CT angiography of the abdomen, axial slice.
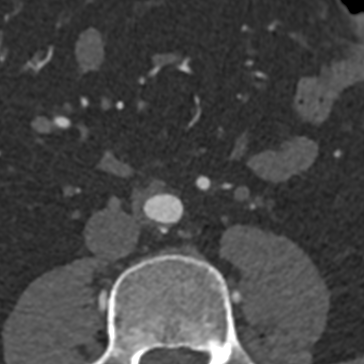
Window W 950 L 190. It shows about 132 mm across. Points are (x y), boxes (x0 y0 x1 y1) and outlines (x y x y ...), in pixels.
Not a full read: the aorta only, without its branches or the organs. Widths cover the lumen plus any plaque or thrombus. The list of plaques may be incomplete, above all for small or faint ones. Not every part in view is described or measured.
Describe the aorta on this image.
[{"segment": "abdominal aorta", "location": "(140 190 182 222)", "finding": "no aneurysm, dissection or stenosis", "size": "about 12 mm wide, cut at a slant"}]